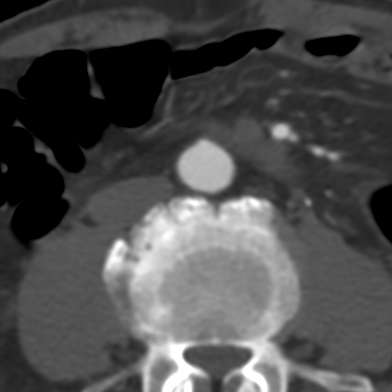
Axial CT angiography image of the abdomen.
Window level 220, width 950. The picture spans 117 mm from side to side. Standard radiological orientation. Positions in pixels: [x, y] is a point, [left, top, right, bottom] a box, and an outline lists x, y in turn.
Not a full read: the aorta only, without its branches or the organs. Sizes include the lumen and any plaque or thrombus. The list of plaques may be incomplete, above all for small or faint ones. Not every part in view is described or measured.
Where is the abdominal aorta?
[178, 142, 233, 191].
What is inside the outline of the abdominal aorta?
Patent lumen: about 430 HU.
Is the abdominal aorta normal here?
Single lumen, without aneurysm or stenosis.
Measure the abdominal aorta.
About 16 mm across.